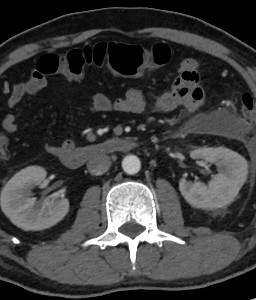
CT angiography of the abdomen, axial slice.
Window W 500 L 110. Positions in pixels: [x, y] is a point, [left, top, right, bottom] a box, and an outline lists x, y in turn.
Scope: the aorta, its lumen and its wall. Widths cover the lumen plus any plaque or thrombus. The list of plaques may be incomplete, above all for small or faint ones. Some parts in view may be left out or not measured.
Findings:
Abdominal aorta [123, 156, 139, 173]: not aneurysmal, dissected or narrowed.
Conclusion:
No aneurysm, dissection or stenosis here.